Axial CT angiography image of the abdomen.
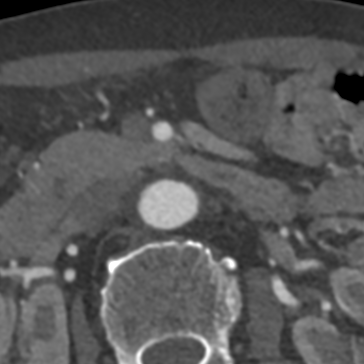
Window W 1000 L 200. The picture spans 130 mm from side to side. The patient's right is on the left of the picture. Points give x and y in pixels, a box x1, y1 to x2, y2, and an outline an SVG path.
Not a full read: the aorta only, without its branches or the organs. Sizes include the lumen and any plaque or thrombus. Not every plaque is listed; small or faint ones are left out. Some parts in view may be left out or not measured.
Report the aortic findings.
[{"segment": "abdominal aorta", "location": "x1=139 y1=180 x2=198 y2=228", "finding": "not aneurysmal, dissected or narrowed", "size": "short axis about 18 mm (oblique cut)", "contrast-filled lumen": "about 430 HU"}]